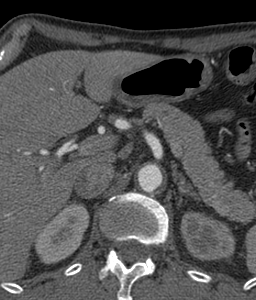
Transverse CT angiogram image through the abdomen.
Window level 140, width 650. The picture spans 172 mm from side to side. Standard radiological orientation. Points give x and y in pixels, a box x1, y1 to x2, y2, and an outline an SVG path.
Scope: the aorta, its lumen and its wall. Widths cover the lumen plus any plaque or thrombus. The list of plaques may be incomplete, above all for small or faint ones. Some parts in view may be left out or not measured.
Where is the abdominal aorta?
x1=138 y1=165 x2=161 y2=191.
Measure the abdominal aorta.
18 x 16 mm.
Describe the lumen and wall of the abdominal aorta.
Lumen: about 280 HU.
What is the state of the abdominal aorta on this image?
No aneurysm, dissection or stenosis.